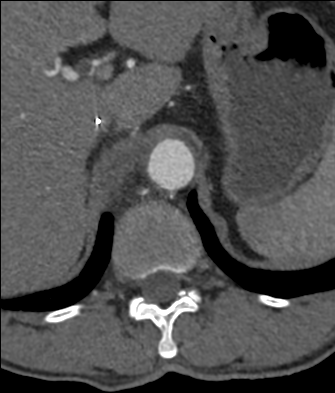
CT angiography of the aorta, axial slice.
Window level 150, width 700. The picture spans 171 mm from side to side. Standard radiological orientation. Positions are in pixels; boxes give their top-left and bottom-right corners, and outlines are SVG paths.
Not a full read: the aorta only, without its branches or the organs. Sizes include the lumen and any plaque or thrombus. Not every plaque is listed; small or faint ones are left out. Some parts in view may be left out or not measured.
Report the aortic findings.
Aorta x1=90 y1=132 x2=193 y2=190: aneurysmal dilatation, long axis about 54 mm. Lumen: (x=171, y=164). Non-calcified plaque or thrombus: outline M124 132L141 134L154 147L148 162V173L125 189H105L98 185L93 178L90 162L98 148L114 136Z.